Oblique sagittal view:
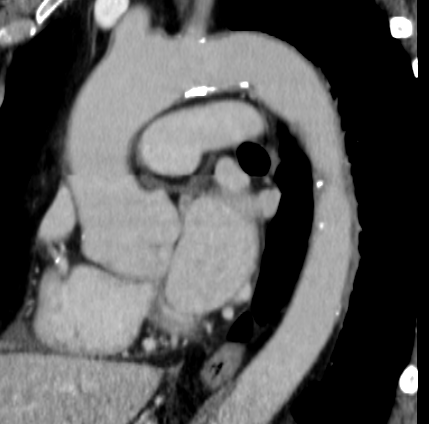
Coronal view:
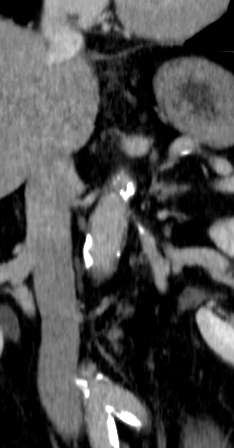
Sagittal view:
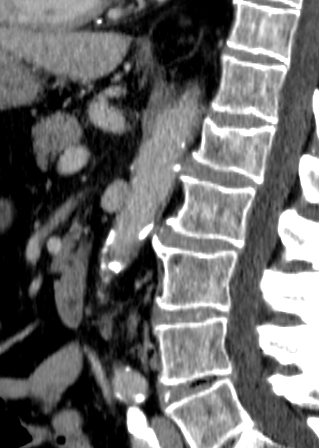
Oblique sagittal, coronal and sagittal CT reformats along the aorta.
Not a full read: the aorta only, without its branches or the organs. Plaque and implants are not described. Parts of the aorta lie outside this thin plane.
Impression:
This is a venous-phase CT. Attenuation in the aorta is near 140 HU. No aneurysm or dissection.